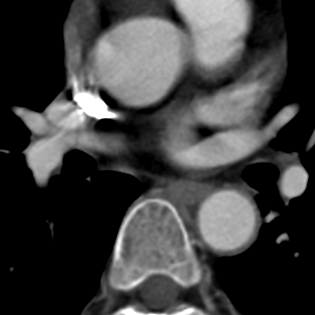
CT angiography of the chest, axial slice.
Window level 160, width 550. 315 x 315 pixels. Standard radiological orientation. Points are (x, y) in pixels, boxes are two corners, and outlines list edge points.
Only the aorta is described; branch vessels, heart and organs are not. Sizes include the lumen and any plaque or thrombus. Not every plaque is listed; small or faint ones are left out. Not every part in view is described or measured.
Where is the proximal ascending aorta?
Outline (132, 18) (167, 20) (191, 39) (179, 74) (170, 87) (149, 104) (125, 104) (123, 99) (97, 83) (93, 72) (93, 50) (97, 41).
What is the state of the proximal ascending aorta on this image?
No dissection or stenosis seen.
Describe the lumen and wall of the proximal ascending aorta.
Contrast-filled lumen: about 250 HU.
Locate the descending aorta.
Outline (217, 190) (236, 190) (246, 195) (255, 207) (253, 234) (248, 242) (236, 249) (213, 249) (198, 229) (198, 207) (208, 195).
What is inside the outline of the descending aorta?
Contrast-filled lumen: about 260 HU.
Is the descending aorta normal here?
No aneurysm, dissection or stenosis.